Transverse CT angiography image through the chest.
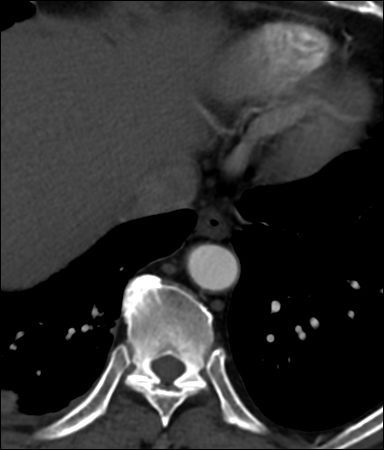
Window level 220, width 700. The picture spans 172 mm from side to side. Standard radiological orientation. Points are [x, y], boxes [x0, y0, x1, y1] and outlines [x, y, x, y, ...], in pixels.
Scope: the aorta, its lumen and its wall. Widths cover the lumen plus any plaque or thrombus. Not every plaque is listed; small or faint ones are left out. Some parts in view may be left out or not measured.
Aorta:
Descending thoracic aorta outline [201, 246, 216, 246, 233, 257, 236, 273, 225, 287, 204, 287, 192, 275, 189, 260]: not aneurysmal, dissected or narrowed, 22 x 19 mm.
IMPRESSION
No aneurysm, dissection or stenosis here.